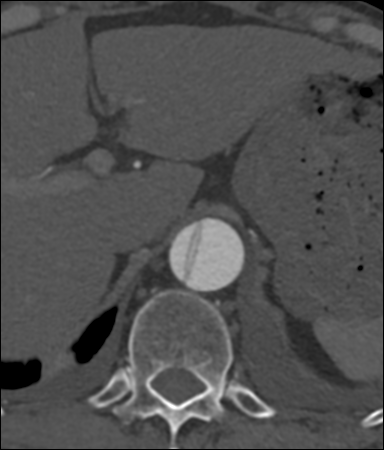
Transverse CT angiogram image through the aorta.
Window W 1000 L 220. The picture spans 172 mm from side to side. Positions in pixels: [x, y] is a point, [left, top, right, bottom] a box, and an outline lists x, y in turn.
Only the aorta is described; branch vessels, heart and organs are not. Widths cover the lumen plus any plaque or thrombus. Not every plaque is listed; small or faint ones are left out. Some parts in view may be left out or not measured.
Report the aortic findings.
Aorta: [170, 219, 243, 290]
- finding: dissected, with a true and a false lumen
- size: 33 x 32 mm
- true lumen: outline [194, 222, 203, 222, 201, 241, 194, 251, 185, 279, 182, 280, 171, 267, 170, 249, 177, 234], along the right wall, about 360 HU
- false lumen: [218, 259], along the left wall, about 380 HU